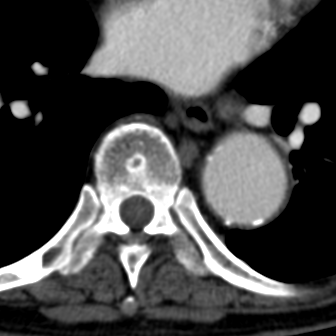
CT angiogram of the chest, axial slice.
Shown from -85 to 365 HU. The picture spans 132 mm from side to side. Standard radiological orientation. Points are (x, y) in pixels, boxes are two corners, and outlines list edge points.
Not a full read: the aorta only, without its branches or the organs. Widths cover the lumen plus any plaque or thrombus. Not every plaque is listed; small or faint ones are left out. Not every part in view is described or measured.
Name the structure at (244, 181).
Patent lumen of the descending aorta.
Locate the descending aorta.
(204, 133)-(285, 224).
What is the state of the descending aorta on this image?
Mild dilatation; no dissection or stenosis.
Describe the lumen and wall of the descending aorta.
Patent lumen: about 220 HU. Wall calcification: (228, 222), on the posterior side; (257, 222), along the posterior wall.
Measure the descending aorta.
About 32 mm wide, cut at a slant.